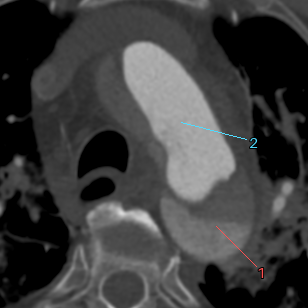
Transverse CT angiogram image through the upper chest.
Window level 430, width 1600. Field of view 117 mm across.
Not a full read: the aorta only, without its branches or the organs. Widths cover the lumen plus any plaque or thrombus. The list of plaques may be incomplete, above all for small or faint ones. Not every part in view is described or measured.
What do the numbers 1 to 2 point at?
1. False lumen of the aortic arch.
2. True lumen of the aortic arch.
Dissection of the aortic arch.